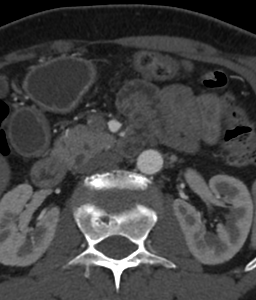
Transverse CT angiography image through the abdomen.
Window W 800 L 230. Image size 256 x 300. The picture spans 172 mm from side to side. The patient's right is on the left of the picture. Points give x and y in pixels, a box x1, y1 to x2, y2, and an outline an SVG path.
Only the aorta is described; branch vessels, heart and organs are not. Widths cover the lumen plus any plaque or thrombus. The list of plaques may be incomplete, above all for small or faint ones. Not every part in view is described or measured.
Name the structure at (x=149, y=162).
Contrast-filled lumen of the abdominal aorta.
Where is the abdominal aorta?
x1=138 y1=150 x2=161 y2=173.
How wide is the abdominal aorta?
Diameter about 16 mm.
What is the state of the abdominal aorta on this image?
Normal.
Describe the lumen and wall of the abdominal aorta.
Contrast-filled lumen: about 330 HU.